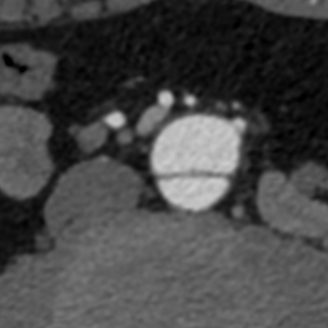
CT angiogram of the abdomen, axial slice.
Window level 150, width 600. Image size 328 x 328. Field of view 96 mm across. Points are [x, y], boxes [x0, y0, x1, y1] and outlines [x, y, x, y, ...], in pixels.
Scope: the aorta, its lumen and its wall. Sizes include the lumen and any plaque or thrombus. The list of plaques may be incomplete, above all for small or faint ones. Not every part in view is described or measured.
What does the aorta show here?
Abdominal aorta outline [187, 116, 211, 116, 236, 128, 236, 163, 223, 192, 206, 207, 183, 207, 171, 202, 152, 165, 159, 135, 171, 123]: dissected, with a true and a false lumen, measuring 28 by 24 mm. True lumen: outline [187, 176, 224, 178, 225, 188, 206, 207, 176, 205, 164, 195, 159, 181], on the posterior side. False lumen: outline [187, 116, 211, 116, 234, 125, 236, 163, 229, 172, 155, 170, 152, 154, 159, 135, 171, 123], on the anterior side, about 290 HU.